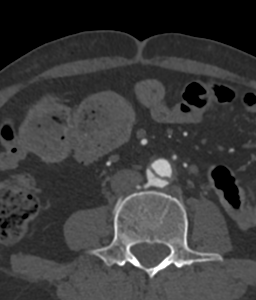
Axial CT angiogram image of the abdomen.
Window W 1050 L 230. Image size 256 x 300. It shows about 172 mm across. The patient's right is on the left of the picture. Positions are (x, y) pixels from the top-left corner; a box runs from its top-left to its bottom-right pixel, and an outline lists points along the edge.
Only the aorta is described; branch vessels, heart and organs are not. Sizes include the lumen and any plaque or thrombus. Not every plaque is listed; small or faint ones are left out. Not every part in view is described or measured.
FINDINGS
Abdominal aorta (146, 159)-(171, 187): dissection, measuring 20 by 17 mm. True lumen: outline (157, 159) (165, 159) (170, 164) (170, 177) (161, 177) (151, 168) (151, 163), on the left anterior side. False lumen: outline (147, 171) (151, 171) (157, 177) (165, 179) (168, 183) (164, 186) (153, 185) (147, 178), on the right posterior side, about 450 HU.
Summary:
Dissection of the abdominal aorta.